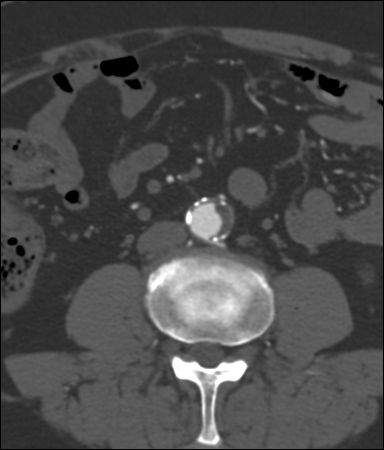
CT angiography of the abdomen, axial slice.
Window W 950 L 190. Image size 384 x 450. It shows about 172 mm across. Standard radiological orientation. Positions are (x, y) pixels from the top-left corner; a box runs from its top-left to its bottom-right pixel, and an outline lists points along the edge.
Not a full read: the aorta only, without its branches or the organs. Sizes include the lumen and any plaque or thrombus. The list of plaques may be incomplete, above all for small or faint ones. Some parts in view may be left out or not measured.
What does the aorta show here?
Abdominal aorta: outline (204, 197) (224, 200) (230, 209) (230, 230) (221, 243) (211, 243) (195, 237) (186, 222) (188, 211)
- finding: not aneurysmal, dissected or narrowed
- size: about 21 mm across
- patent lumen: (207, 222)
- non-calcified plaque or thrombus: outline (215, 200) (230, 209) (230, 227) (224, 231) (221, 231) (223, 222) (216, 210), on the left side, about 30 HU
- wall calcification: (188, 218), along the right wall; (204, 199), on the anterior side